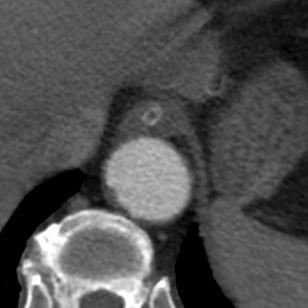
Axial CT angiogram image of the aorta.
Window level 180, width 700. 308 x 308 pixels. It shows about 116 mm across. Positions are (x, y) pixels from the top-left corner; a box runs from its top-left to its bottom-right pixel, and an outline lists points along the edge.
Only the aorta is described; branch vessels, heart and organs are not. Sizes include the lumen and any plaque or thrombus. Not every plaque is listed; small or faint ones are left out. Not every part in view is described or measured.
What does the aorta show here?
[{"segment": "aorta", "location": "(105, 139)-(188, 220)", "finding": "wider than usual", "size": "32 x 31 mm", "non-calcified wall material": "(112, 194), on the right posterior side"}]